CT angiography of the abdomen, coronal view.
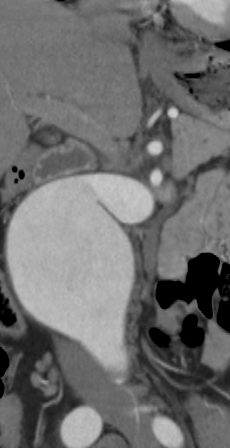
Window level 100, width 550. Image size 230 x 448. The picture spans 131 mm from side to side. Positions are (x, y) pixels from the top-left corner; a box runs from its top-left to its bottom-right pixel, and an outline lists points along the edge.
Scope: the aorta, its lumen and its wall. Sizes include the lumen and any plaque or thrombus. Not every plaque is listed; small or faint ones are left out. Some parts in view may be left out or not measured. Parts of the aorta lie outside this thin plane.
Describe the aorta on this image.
Abdominal aorta: (104, 174)-(153, 222)
- finding: no dissection or stenosis seen; the true width is hard to judge on this cut
- size: greatest width here about 24 mm
Abdominal aorta: (4, 172)-(134, 370)
- finding: aneurysm
- size: up to about 70 mm wide on this picture